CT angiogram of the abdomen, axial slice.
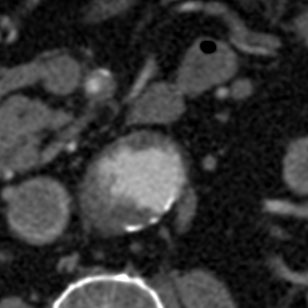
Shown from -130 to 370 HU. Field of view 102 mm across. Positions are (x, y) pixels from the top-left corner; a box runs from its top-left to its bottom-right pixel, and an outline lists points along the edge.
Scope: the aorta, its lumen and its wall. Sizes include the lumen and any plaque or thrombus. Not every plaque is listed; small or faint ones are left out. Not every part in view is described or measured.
Aorta:
Abdominal aorta outline (134, 130) (154, 130) (168, 136) (193, 169) (193, 187) (180, 204) (172, 206) (162, 216) (132, 230) (115, 230) (101, 224) (89, 212) (83, 198) (83, 181) (89, 167) (115, 140): aneurysmal, short axis about 30 mm (oblique cut). Lumen: (149, 177). Non-calcified plaque or thrombus: outline (96, 160) (100, 161) (96, 167) (103, 175) (102, 183) (110, 186) (114, 197) (132, 199) (140, 209) (150, 207) (153, 210) (146, 224) (138, 226) (135, 222) (132, 230) (115, 230) (101, 224) (89, 212) (83, 198) (83, 181), on the right posterior side; outline (156, 132) (168, 136) (180, 152) (174, 153) (170, 147) (167, 151) (150, 147) (132, 152) (128, 147) (138, 136) (152, 136), on the left anterior side; (184, 166), on the left side.
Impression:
Aneurysm of the abdominal aorta. Non-calcified plaque or thrombus.